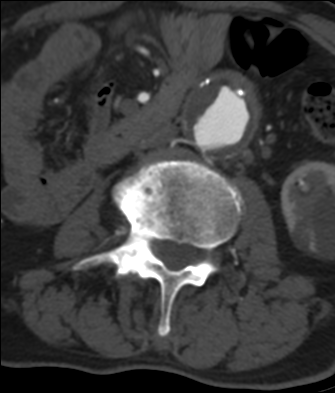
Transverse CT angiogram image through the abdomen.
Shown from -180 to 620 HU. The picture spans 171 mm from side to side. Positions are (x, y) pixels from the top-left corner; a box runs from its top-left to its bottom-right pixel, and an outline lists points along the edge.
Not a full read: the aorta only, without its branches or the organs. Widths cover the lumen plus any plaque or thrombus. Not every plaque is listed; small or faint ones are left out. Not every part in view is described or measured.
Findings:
Abdominal aorta (185, 72)-(258, 155): aneurysmal dilatation, about 40 mm across. Patent lumen: outline (223, 86) (234, 88) (242, 94) (248, 115) (247, 131) (235, 142) (223, 143) (203, 150) (195, 138) (195, 124) (203, 111) (215, 101) (217, 92). Non-calcified plaque or thrombus: (198, 102), around most of the circumference, about 40 HU.
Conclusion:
Aneurysm of the abdominal aorta. Non-calcified plaque or thrombus.